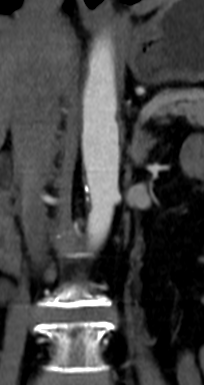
CT angiogram of the abdomen, coronal view.
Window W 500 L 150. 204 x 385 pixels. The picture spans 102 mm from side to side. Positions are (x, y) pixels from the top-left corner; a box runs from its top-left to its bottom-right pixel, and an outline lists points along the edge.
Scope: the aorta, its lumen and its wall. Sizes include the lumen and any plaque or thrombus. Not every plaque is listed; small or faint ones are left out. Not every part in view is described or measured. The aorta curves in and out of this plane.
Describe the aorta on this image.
Aorta from the diaphragm to the abdominal part (82, 40)-(117, 241): not aneurysmal, dissected or narrowed, greatest width here about 18 mm.